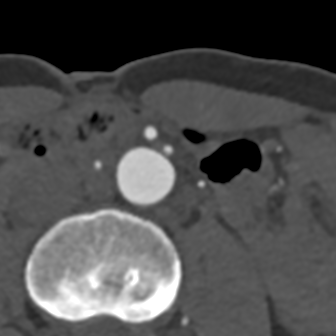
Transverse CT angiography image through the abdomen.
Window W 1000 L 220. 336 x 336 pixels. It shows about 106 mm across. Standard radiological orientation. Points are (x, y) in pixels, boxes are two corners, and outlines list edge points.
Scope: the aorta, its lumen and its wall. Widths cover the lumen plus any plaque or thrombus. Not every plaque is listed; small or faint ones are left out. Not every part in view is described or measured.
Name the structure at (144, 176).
Patent lumen of the abdominal aorta.
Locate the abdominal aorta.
(119, 151)-(171, 201).
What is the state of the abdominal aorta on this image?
Not aneurysmal, dissected or narrowed.
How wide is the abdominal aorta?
17 x 16 mm.
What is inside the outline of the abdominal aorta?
Patent lumen: near 480 HU.